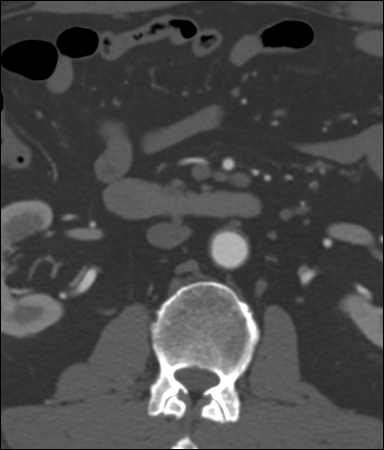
CT angiography of the abdomen, axial slice.
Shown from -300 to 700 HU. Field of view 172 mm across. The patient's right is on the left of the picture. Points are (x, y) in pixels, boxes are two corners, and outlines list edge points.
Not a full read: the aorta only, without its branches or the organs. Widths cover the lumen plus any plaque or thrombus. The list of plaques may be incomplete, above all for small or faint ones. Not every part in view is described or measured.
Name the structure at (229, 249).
Patent lumen of the abdominal aorta.
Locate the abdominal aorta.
(210, 227)-(249, 267).
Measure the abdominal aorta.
About 18 mm across.
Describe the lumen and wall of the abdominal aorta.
Patent lumen: near 390 HU.
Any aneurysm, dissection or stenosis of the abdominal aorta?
No aneurysm, dissection or stenosis.